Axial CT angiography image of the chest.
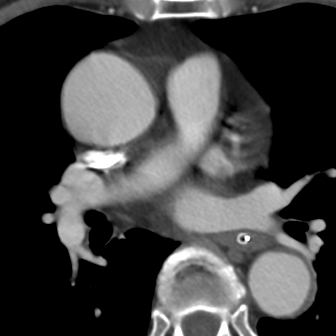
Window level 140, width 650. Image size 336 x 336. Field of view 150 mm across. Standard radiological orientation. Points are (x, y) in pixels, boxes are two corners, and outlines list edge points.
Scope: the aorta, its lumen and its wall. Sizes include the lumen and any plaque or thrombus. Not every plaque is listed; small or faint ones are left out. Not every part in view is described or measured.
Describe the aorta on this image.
Proximal ascending aorta outline (92, 54) (109, 54) (126, 62) (146, 83) (154, 100) (154, 116) (140, 133) (124, 143) (96, 143) (67, 122) (64, 111) (64, 86) (72, 72): mild dilatation, about 40 mm across.
Descending thoracic aorta outline (272, 251) (295, 253) (301, 256) (313, 271) (313, 298) (301, 313) (290, 318) (267, 316) (261, 313) (249, 298) (249, 271) (261, 256): no aneurysm, dissection or stenosis, diameter about 30 mm. Contrast-filled lumen: outline (267, 253) (283, 253) (296, 257) (308, 272) (307, 292) (293, 312) (274, 315) (264, 310) (252, 295) (249, 286) (251, 270) (257, 260), about 250 HU. Non-calcified wall material: outline (306, 264) (309, 264) (313, 271) (314, 294) (310, 304) (301, 313) (294, 315) (309, 289) (310, 278), on the left side.